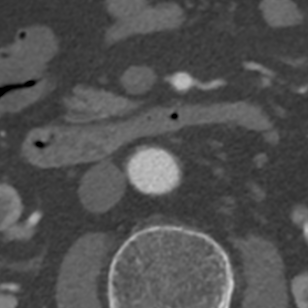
CT angiography of the abdomen, axial slice.
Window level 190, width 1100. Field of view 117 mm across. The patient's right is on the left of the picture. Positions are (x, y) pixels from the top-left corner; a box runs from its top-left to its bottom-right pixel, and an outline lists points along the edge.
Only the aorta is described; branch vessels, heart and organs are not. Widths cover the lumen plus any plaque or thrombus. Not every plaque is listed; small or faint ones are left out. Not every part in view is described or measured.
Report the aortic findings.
Abdominal aorta: (129, 149)-(177, 192)
- finding: no aneurysm, dissection or stenosis
- size: 19 x 17 mm
- contrast-filled lumen: near 410 HU